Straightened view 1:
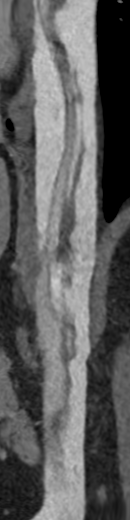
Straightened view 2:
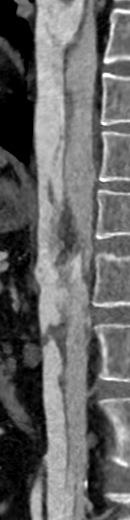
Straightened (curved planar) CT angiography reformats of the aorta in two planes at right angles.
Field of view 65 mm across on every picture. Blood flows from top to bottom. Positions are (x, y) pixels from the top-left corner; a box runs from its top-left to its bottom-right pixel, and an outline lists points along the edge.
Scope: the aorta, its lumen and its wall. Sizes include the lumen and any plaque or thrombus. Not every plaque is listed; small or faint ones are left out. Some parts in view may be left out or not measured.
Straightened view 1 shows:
Aorta from the descending thoracic part to the abdominal part: (32, 0)-(97, 519)
- finding: dissection
- size: greatest width here about 32 mm
- true lumen: outline (43, 269) (47, 276) (45, 296) (51, 298) (50, 286) (67, 287) (65, 313) (59, 320) (62, 325) (58, 350) (64, 372) (61, 385) (63, 405) (58, 405) (50, 414) (44, 409) (48, 350) (42, 347) (40, 340) (36, 296) (37, 281), near 210 HU
- false lumen: outline (36, 11) (42, 14) (46, 48) (52, 52) (65, 105) (62, 174) (54, 178) (51, 203) (59, 222) (47, 231) (56, 231) (58, 242) (51, 250) (38, 239) (36, 220) (37, 101) (32, 65); outline (50, 254) (57, 263) (66, 268) (62, 270) (60, 266) (58, 267) (62, 284) (55, 287) (51, 285) (50, 280) (50, 262) (53, 259) (49, 256); (76, 24)
- non-calcified plaque or thrombus: (60, 50); (65, 353); (66, 228)
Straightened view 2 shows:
Aorta from the descending thoracic part to the abdominal part: (35, 0)-(97, 519)
- finding: dissection, with two lumens
- size: greatest width here about 30 mm
- true lumen: (76, 378); (82, 84)
- false lumen: (56, 24); (59, 488)
- non-calcified plaque or thrombus: (59, 333); (67, 238)
- wall calcification: (85, 483)
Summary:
Dissection of the descending thoracic aorta and abdominal aorta. Calcified plaque.